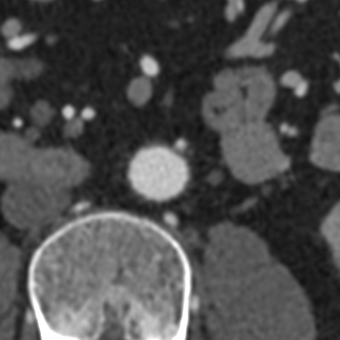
CT angiogram of the abdomen, axial slice.
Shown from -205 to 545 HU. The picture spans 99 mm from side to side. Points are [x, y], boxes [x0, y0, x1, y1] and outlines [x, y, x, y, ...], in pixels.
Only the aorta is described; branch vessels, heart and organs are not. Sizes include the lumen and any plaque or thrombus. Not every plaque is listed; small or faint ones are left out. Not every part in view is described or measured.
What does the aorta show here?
Abdominal aorta: [131, 147, 185, 197]
- finding: no aneurysm, dissection or stenosis
- size: 16 x 15 mm